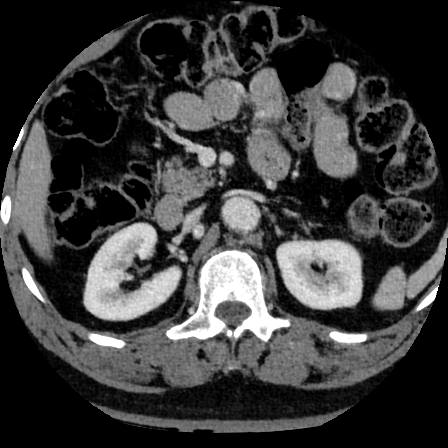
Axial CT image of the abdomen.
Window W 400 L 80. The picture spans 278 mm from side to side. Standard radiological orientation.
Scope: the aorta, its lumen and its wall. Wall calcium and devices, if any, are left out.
Aortic parts shown: abdominal aorta.
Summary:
Contrast-enhanced, venous phase. The aortic blood measures about 180 HU. No significant aortic disease.